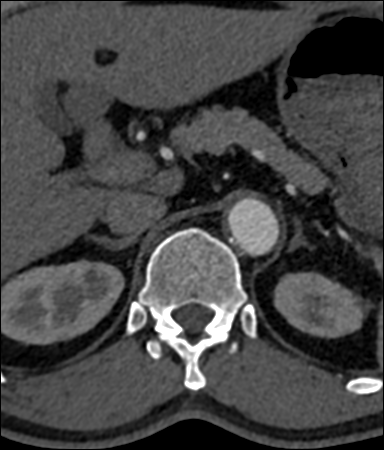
CT angiography of the aorta, axial slice.
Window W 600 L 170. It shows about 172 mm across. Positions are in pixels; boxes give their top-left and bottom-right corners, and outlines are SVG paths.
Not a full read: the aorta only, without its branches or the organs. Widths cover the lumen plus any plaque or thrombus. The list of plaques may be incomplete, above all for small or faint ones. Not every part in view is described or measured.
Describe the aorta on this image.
Aorta: x1=224 y1=198 x2=278 y2=254
- finding: single lumen, without aneurysm or stenosis
- size: measuring 26 by 24 mm
- contrast-filled lumen: (x=260, y=219), about 240 HU
- non-calcified plaque or thrombus: outline M225 216H228L232 233L230 237L224 230Z, on the right side, near 50 HU